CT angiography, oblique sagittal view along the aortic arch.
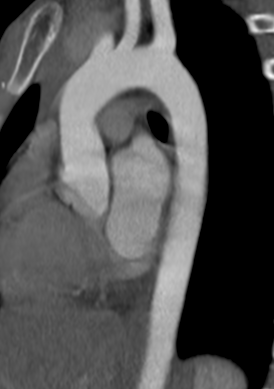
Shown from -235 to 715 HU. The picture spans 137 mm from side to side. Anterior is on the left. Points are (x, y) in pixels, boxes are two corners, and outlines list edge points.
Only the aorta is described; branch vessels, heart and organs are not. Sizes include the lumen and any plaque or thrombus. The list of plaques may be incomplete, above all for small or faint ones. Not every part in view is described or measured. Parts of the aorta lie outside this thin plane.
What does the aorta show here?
Aorta from the ascending part to the diaphragm: outline (125, 32) (137, 35) (135, 47) (147, 47) (155, 37) (175, 43) (173, 55) (195, 86) (204, 116) (199, 229) (161, 388) (139, 383) (179, 185) (177, 142) (165, 103) (145, 86) (123, 89) (94, 117) (106, 169) (61, 169) (64, 87) (101, 36) (118, 45)
- finding: unremarkable
- size: greatest width here about 24 mm